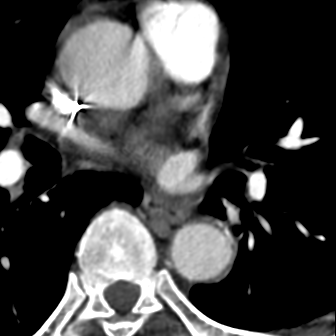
Transverse CT angiogram image through the chest.
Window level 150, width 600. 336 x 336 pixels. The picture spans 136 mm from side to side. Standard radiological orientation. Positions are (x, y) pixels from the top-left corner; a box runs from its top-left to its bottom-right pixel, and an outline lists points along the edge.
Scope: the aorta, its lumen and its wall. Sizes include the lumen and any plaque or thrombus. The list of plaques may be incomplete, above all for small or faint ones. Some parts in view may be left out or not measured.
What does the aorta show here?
Proximal ascending aorta (68, 22)-(148, 107): no aneurysm, dissection or stenosis, about 34 mm across.
Descending aorta (172, 221)-(234, 278): single lumen, without aneurysm or stenosis, about 25 mm across. Patent lumen: about 300 HU.